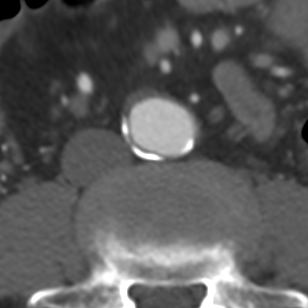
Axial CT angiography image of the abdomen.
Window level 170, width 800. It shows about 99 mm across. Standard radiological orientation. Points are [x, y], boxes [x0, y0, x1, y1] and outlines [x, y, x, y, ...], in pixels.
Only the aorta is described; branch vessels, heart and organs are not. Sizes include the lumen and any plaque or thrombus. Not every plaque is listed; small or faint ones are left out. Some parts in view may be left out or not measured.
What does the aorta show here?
Abdominal aorta: [124, 99, 194, 159]
- finding: not aneurysmal, dissected or narrowed
- size: short axis about 20 mm (oblique cut)
- patent lumen: near 350 HU
- wall calcification: [125, 129], along the right wall; [151, 156], on the right posterior side; [189, 145], along the left posterior wall